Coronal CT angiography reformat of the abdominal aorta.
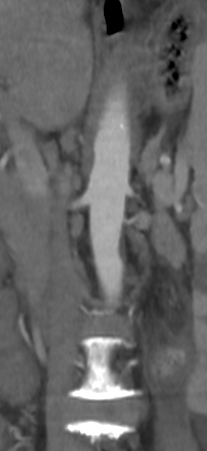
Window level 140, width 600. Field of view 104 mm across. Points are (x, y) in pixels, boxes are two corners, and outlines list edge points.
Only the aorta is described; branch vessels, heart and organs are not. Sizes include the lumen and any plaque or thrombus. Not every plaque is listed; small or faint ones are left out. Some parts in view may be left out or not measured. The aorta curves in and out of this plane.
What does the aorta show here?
Aorta from the diaphragm to the abdominal part: outline (115, 92) (124, 95) (128, 123) (128, 196) (124, 200) (124, 221) (120, 225) (120, 233) (124, 235) (125, 266) (121, 268) (117, 294) (108, 296) (95, 260) (88, 189) (100, 120) (107, 101)
- finding: no aneurysm, dissection or stenosis
- size: greatest width here about 20 mm
- non-calcified plaque or thrombus: (121, 246)